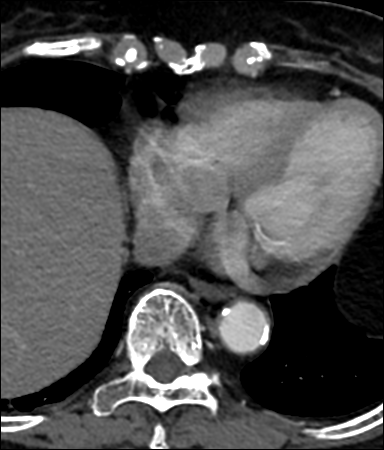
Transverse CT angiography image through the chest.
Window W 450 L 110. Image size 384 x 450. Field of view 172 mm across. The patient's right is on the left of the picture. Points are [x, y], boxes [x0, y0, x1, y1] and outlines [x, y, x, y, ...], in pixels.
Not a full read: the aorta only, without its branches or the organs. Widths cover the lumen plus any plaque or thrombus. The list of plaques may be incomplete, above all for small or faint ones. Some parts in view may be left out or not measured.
FINDINGS
Descending thoracic aorta [218, 302, 269, 353]: not aneurysmal, dissected or narrowed, measuring 24 by 23 mm. Patent lumen: outline [237, 302, 251, 303, 264, 315, 261, 334, 247, 351, 233, 350, 221, 337, 222, 320]. Wall calcification: [225, 311], along the right anterior wall; [264, 339], on the left posterior side.
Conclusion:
No aneurysm, dissection or stenosis here. Atherosclerosis, with calcified plaque.